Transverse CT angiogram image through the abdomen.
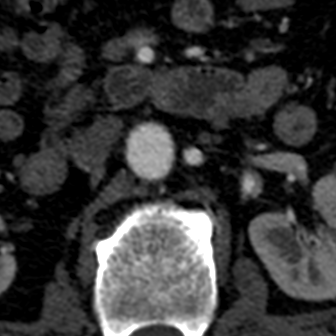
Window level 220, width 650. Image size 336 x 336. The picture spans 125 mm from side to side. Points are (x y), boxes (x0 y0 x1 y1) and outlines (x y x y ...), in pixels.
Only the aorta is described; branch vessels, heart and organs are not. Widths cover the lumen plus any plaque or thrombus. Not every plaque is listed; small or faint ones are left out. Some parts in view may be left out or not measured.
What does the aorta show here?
Abdominal aorta (129 126 170 177): not aneurysmal, dissected or narrowed, about 16 mm wide, cut at a slant.